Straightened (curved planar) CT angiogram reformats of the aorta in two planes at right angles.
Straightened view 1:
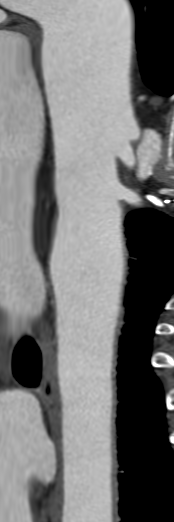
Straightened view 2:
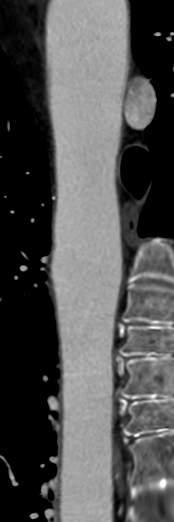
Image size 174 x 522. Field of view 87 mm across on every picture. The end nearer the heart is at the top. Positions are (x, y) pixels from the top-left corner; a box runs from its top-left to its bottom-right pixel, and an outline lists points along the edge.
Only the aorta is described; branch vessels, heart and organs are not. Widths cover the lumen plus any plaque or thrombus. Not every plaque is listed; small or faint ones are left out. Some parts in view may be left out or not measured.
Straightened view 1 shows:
Aorta from the ascending part to the descending thoracic part outline (46, 0) (125, 0) (130, 14) (128, 95) (139, 133) (127, 154) (114, 160) (122, 185) (122, 197) (116, 201) (122, 273) (110, 356) (110, 521) (63, 521) (64, 404) (58, 369) (57, 300) (50, 268) (59, 221) (56, 145) (44, 78) (44, 28) (22, 13): dilated in the descending part, greatest width here about 44 mm.
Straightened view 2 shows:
Aorta from the ascending part to the descending thoracic part (47, 0)-(126, 521): dilated in the descending part, greatest width here about 39 mm.
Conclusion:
Dilatation of the descending thoracic aorta.